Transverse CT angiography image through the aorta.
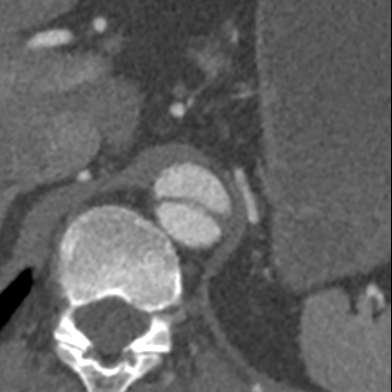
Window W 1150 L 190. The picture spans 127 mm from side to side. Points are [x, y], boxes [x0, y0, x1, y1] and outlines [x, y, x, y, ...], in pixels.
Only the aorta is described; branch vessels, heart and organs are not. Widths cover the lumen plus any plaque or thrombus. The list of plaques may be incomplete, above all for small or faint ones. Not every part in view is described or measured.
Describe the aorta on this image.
Aorta [155, 163, 229, 245]: dissected, with a true and a false lumen, measuring 28 by 23 mm. True lumen: [189, 224], along the posterior wall. False lumen: [190, 183], on the anterior side, about 400 HU.